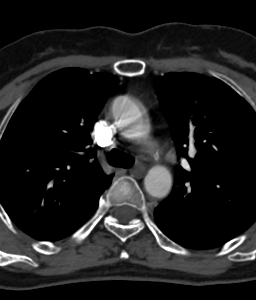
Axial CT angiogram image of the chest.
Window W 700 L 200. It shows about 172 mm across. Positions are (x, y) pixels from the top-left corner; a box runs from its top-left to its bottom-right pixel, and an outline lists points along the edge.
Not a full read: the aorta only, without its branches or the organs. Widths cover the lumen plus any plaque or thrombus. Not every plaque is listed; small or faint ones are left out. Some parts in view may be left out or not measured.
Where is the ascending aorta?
Outline (119, 96) (128, 96) (139, 102) (144, 108) (144, 116) (149, 124) (149, 131) (144, 141) (125, 137) (119, 129) (114, 127) (112, 104).
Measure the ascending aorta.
Short axis about 22 mm (oblique cut).
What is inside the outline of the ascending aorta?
Contrast-filled lumen: near 310 HU.
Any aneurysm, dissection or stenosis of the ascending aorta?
Unremarkable.
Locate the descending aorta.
Outline (154, 166) (162, 166) (170, 174) (170, 187) (161, 197) (152, 196) (146, 190) (144, 184) (145, 177).
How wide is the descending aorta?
About 18 mm wide, cut at a slant.
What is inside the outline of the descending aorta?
Contrast-filled lumen: about 290 HU.
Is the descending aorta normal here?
Normal.